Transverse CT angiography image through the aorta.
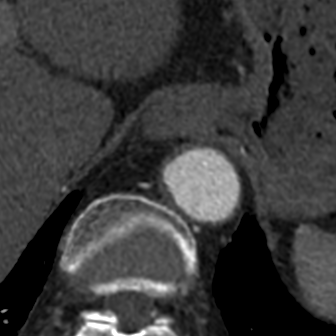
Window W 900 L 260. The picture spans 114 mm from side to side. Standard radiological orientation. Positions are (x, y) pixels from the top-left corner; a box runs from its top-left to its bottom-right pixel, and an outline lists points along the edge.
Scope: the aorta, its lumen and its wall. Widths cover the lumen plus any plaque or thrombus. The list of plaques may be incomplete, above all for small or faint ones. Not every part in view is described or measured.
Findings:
Aorta (164, 149)-(238, 221): no aneurysm, dissection or stenosis, measuring 27 by 22 mm.
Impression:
No aneurysm, dissection or stenosis here.